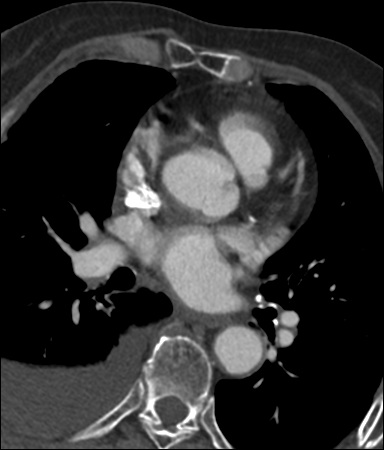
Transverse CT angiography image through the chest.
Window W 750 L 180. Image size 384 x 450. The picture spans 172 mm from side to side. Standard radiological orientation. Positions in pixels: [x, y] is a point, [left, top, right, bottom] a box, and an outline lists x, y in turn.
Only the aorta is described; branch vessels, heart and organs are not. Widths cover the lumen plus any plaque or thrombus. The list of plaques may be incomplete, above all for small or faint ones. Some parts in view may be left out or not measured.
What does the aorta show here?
Ascending aorta outline [188, 150, 203, 150, 212, 155, 224, 168, 230, 189, 230, 200, 221, 209, 200, 209, 192, 206, 171, 188, 168, 182, 168, 168, 177, 155]: no aneurysm, dissection or stenosis, short axis about 24 mm (oblique cut). Patent lumen: about 320 HU.
Descending aorta outline [234, 323, 251, 324, 263, 335, 266, 342, 263, 362, 254, 371, 246, 374, 227, 371, 215, 355, 218, 334, 226, 326]: no aneurysm, dissection or stenosis, 24 x 23 mm. Patent lumen: outline [228, 327, 245, 327, 260, 339, 260, 359, 248, 371, 229, 372, 215, 352, 216, 339].